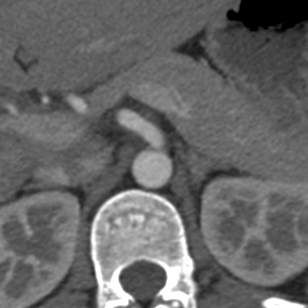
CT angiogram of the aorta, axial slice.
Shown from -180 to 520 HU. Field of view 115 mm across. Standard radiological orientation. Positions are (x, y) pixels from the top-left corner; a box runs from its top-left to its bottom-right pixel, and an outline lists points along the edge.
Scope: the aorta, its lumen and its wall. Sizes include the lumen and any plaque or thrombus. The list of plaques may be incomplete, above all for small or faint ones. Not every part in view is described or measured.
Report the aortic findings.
[{"segment": "aorta", "location": "outline (151, 149) (158, 149) (169, 160) (169, 176) (155, 187) (143, 185) (134, 174) (134, 160)", "finding": "normal", "size": "14 x 14 mm", "patent lumen": "near 270 HU"}]